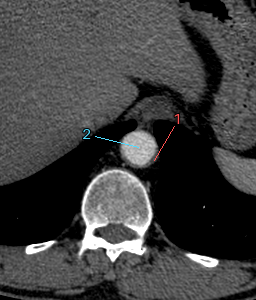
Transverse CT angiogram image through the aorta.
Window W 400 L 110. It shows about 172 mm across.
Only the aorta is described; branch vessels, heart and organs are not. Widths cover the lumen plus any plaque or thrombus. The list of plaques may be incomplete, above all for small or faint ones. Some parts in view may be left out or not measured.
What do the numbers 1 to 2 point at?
1. Non-calcified wall material in the aorta.
2. Contrast-filled lumen of the aorta.
No aneurysm, dissection or stenosis here. Atherosclerosis, with non-calcified plaque or thrombus.